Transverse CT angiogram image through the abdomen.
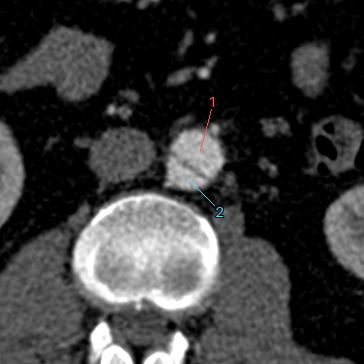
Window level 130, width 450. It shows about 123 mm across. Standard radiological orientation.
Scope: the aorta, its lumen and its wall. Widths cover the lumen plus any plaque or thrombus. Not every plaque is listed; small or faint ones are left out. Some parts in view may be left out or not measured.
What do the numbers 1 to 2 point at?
1. True lumen of the abdominal aorta.
2. False lumen of the abdominal aorta.
Dissection of the abdominal aorta.